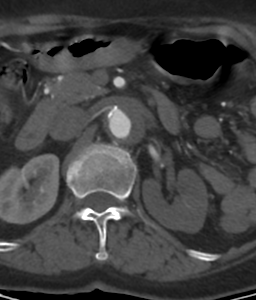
Axial CT angiogram image of the abdomen.
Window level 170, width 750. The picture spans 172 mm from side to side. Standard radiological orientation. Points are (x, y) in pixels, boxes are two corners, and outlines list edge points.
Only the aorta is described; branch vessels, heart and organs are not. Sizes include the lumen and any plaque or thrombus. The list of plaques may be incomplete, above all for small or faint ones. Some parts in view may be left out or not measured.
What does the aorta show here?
Abdominal aorta: outline (116, 105) (127, 107) (142, 120) (144, 131) (137, 141) (132, 143) (122, 142) (105, 128) (103, 123) (104, 114) (110, 107)
- finding: dissection
- size: short axis about 22 mm (oblique cut)
- true lumen: outline (118, 110) (129, 120) (130, 126) (128, 133) (122, 137) (115, 135) (110, 127) (110, 119), about 330 HU
- false lumen: outline (110, 107) (111, 110) (107, 114) (110, 128) (109, 132) (104, 126) (103, 117), on the right side; outline (118, 105) (127, 107) (143, 122) (143, 134) (135, 142) (125, 143) (118, 139) (125, 137) (129, 133) (131, 126) (130, 120) (118, 108), along the left wall